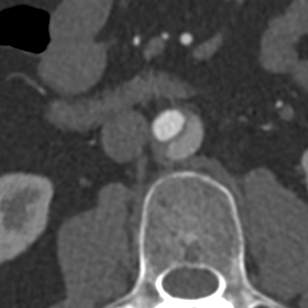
CT angiogram of the abdomen, axial slice.
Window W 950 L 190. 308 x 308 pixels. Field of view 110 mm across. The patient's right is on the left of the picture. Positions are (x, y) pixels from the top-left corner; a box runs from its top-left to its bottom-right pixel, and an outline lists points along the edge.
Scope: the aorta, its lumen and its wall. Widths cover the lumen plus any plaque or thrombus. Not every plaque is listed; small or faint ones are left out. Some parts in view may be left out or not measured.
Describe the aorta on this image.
Abdominal aorta (149, 109)-(201, 163): dissection, with two lumens, measuring 20 by 19 mm. True lumen: (163, 128), along the right anterior wall, about 430 HU. False lumen: (187, 143), along the left posterior wall, near 220 HU. Non-calcified plaque or thrombus: outline (151, 135) (168, 143) (168, 161) (153, 153) (149, 143), along the right posterior wall, about 70 HU.